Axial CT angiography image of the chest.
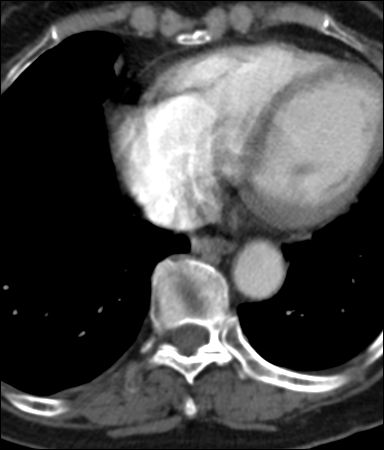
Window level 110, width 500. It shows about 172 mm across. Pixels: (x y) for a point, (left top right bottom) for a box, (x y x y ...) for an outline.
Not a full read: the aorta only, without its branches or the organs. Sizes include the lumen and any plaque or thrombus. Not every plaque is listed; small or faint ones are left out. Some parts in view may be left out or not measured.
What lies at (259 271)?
Lumen of the descending thoracic aorta.
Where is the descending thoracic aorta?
(236 245 281 296).
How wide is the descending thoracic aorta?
Measuring 24 by 20 mm.
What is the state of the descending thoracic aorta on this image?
Single lumen, without aneurysm or stenosis.
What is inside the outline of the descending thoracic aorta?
Lumen: about 210 HU.